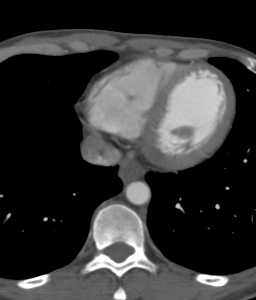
Transverse CT angiography image through the aorta.
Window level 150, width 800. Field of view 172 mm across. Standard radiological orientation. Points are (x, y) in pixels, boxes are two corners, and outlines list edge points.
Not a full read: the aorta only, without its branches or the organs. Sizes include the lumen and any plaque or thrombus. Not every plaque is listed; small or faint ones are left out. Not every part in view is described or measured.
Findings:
Aorta outline (134, 182) (141, 182) (148, 189) (148, 198) (142, 203) (134, 203) (127, 197) (127, 187): unremarkable, about 15 mm across.
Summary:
Normal aorta here.